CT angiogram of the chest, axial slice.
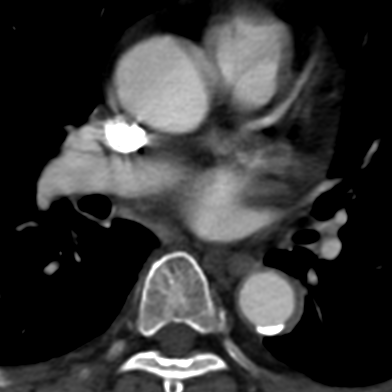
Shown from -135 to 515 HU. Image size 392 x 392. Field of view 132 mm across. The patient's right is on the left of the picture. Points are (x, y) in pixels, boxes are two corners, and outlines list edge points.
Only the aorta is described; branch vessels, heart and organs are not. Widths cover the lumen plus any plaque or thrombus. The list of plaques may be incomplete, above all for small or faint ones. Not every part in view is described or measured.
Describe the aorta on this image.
Ascending aorta (117, 38)-(206, 131): not aneurysmal, dissected or narrowed, 34 x 27 mm.
Descending aorta (241, 273)-(292, 334): no aneurysm, dissection or stenosis, 21 x 17 mm. Lumen: near 310 HU. Wall calcification: (275, 330), along the posterior wall.